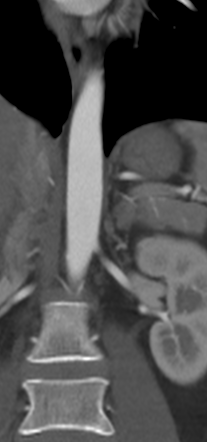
Coronal CT angiography reformat of the abdominal aorta.
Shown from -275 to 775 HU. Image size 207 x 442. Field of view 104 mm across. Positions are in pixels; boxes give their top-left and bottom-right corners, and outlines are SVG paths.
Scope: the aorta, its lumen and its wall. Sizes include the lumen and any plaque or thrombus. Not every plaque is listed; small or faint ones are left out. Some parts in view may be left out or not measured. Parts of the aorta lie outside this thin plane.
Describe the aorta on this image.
Aorta from the diaphragm to the abdominal part x1=67 y1=73 x2=102 y2=280: normal, up to about 18 mm wide on this picture.